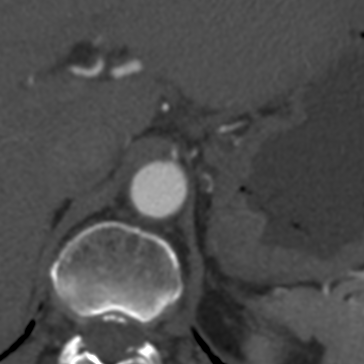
CT angiography of the aorta, axial slice.
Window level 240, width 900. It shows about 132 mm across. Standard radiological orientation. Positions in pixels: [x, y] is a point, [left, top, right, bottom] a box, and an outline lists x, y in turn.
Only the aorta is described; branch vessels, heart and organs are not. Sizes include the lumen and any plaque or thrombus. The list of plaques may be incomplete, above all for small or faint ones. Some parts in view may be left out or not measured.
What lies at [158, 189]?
Contrast-filled lumen of the aorta.
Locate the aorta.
Outline [152, 163, 176, 163, 184, 181, 184, 197, 163, 216, 142, 212, 133, 199, 135, 176].
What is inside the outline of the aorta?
Contrast-filled lumen: near 380 HU.
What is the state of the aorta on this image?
Single lumen, without aneurysm or stenosis.
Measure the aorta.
Diameter about 20 mm.